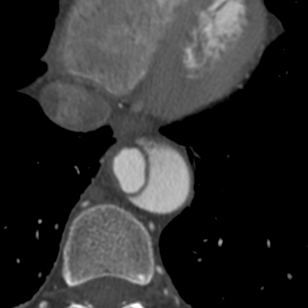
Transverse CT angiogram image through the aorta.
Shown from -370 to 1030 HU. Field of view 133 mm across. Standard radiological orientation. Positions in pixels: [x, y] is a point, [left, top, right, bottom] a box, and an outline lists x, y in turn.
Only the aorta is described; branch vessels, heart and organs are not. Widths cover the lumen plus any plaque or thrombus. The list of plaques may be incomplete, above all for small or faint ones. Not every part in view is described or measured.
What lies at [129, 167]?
True lumen of the aorta.
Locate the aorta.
Outline [138, 140, 170, 146, 184, 159, 190, 173, 190, 190, 188, 197, 177, 209, 164, 214, 142, 209, 133, 204, 119, 186, 113, 173, 113, 157, 122, 148, 129, 148].
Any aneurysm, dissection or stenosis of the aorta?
Dissected, with a true and a false lumen.
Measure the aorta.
Short axis about 29 mm (oblique cut).
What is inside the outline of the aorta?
True lumen: outline [122, 148, 137, 148, 145, 159, 145, 176, 143, 183, 137, 187, 137, 193, 129, 192, 128, 189, 124, 191, 113, 173, 113, 157], on the right side, near 640 HU. False lumen: outline [143, 141, 170, 146, 187, 165, 190, 173, 188, 197, 171, 212, 158, 214, 138, 205, 138, 187, 144, 185, 144, 178, 149, 173], along the left wall, near 590 HU.